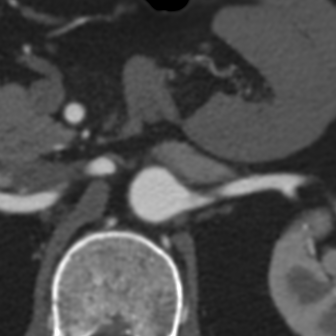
CT angiography of the abdomen, axial slice.
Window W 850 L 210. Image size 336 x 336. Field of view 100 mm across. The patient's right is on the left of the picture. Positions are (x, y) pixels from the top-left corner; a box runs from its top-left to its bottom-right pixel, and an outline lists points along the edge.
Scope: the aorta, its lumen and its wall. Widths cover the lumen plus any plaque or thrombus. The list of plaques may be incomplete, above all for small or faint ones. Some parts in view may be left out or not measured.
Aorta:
Abdominal aorta (131, 166)-(181, 222): single lumen, without aneurysm or stenosis, 17 x 15 mm. Lumen: near 400 HU.
Summary:
No aneurysm, dissection or stenosis here.